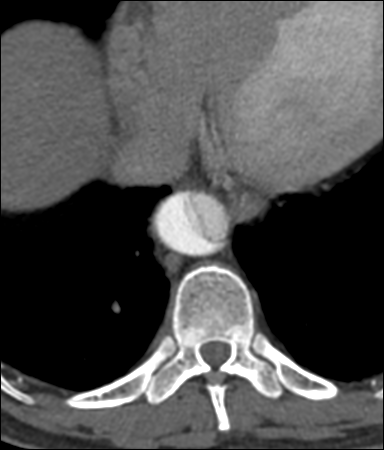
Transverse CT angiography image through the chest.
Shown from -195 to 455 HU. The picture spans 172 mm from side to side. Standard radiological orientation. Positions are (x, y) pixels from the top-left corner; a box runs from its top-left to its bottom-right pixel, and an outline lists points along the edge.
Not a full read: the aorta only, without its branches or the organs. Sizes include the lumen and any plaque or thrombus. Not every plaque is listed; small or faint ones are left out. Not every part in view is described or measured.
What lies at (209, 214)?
True lumen of the descending aorta.
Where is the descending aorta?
(155, 192)-(227, 255).
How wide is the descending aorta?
33 x 29 mm.
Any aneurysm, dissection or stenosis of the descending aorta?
Dissection, with two lumens.
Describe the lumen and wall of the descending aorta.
True lumen: (209, 214), along the left anterior wall, about 270 HU. False lumen: outline (177, 192) (188, 192) (185, 204) (189, 214) (209, 240) (221, 243) (214, 252) (200, 255) (178, 252) (158, 235) (155, 227) (156, 213) (161, 204), along the right posterior wall, about 390 HU.